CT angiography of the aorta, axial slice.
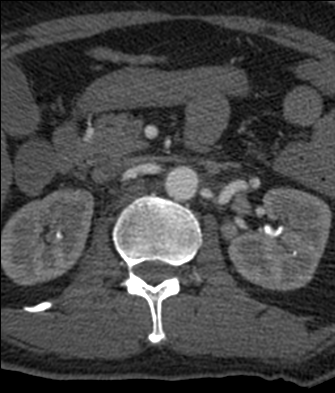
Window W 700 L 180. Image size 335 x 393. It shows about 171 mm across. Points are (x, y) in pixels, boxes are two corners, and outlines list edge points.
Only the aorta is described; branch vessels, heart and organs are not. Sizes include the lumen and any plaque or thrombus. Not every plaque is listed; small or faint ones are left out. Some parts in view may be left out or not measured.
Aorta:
Aorta (166, 168)-(197, 199): not aneurysmal, dissected or narrowed, diameter about 17 mm.
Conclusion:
No aneurysm, dissection or stenosis here.